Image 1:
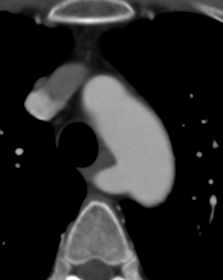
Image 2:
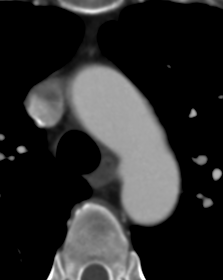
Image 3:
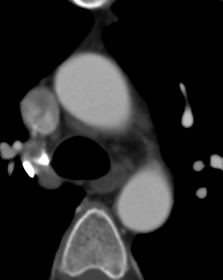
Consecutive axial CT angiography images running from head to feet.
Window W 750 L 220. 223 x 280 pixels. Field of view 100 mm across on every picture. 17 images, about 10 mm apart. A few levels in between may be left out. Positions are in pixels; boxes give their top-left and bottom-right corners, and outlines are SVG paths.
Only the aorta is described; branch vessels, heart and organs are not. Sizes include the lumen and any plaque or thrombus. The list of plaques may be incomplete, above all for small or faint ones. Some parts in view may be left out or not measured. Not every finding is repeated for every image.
Image 2. Aortic arch outline M90 66L113 69L134 87L146 102L162 133L165 147L174 160L177 169V195L169 212L156 222H138L127 213L123 204V180L118 172L120 156L92 134L75 113L70 100V83L81 71Z: unremarkable, seen along its length, about 28 mm in width.
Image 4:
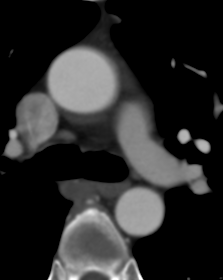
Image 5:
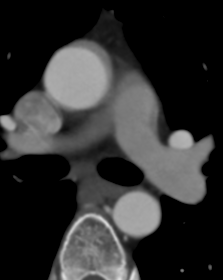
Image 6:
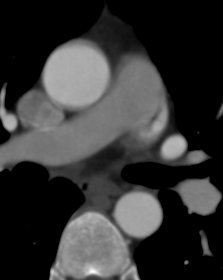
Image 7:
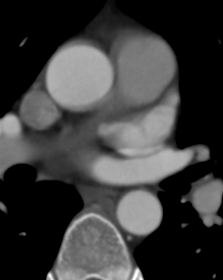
Image 6. Ascending aorta outline M67 44L89 45L99 51L107 62V87L96 101L84 107L57 105L49 99L45 89L44 70L47 61L59 48Z: single lumen, without aneurysm or stenosis, 30 x 29 mm. Descending aorta outline M135 192L150 195L161 210L158 226L147 235L129 234L115 219L118 201L123 196Z: unremarkable, about 20 mm across.
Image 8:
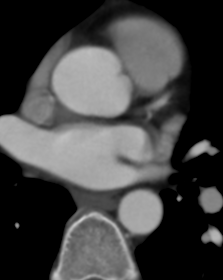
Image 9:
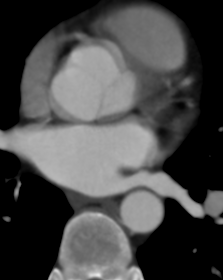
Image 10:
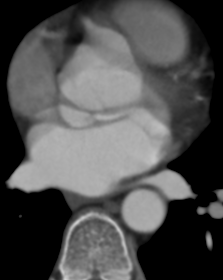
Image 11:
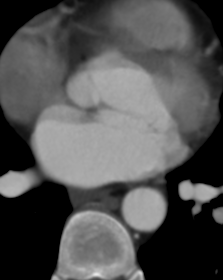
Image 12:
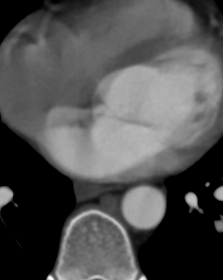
Image 8. Proximal ascending aorta outline M84 47L104 48L120 60L122 73L131 83L128 105L120 113L112 116L77 113L67 108L54 95L52 73L57 63L67 53Z: not aneurysmal, dissected or narrowed, diameter about 34 mm. Descending aorta outline M136 190L153 193L161 204V217L147 232H132L120 220L121 201Z: unremarkable, 20 x 19 mm.
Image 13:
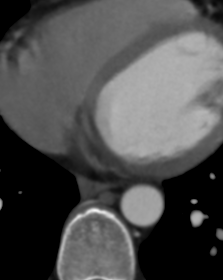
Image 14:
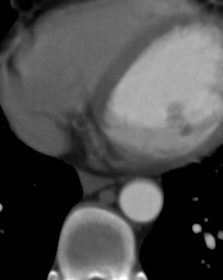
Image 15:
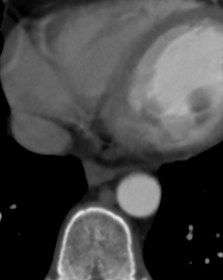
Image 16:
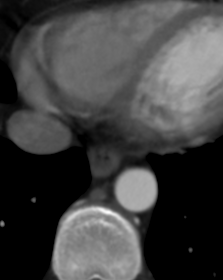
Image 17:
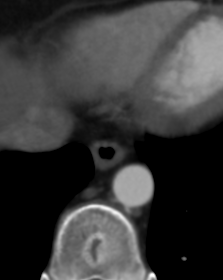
Image 13. Descending aorta outline M133 187H151L161 197V212L147 225L132 222L124 214L123 197Z: normal, diameter about 18 mm.
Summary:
Borderline calibre of the proximal ascending aorta, seen on image 9. No dissection or stenosis on these images.